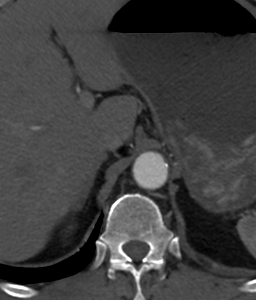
Axial CT angiography image of the aorta.
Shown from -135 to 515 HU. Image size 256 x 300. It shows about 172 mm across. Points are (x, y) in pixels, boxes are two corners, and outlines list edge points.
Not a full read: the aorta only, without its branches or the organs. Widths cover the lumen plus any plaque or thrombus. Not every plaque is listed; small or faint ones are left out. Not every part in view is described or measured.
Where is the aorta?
Outline (147, 152) (158, 154) (167, 165) (165, 180) (157, 187) (144, 187) (137, 181) (134, 175) (134, 165) (137, 158) (141, 154).
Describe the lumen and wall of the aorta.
Lumen: about 270 HU.
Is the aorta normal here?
Not aneurysmal, dissected or narrowed.
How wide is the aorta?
25 x 23 mm.